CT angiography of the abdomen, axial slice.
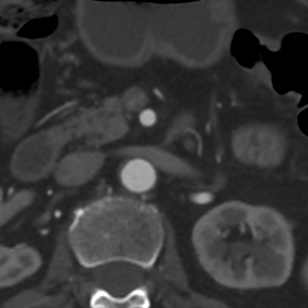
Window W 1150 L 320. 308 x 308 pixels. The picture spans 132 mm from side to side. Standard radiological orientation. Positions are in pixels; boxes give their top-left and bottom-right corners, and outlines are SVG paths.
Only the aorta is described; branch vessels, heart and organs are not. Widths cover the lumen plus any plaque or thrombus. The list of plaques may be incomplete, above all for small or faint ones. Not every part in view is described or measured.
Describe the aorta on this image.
Abdominal aorta x1=121 y1=159 x2=154 y2=191: not aneurysmal, dissected or narrowed, 15 x 14 mm. Patent lumen: about 480 HU.